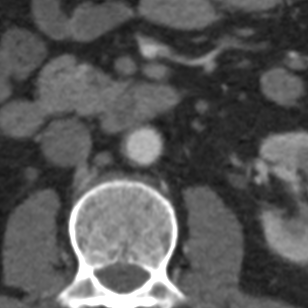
CT angiography of the abdomen, axial slice.
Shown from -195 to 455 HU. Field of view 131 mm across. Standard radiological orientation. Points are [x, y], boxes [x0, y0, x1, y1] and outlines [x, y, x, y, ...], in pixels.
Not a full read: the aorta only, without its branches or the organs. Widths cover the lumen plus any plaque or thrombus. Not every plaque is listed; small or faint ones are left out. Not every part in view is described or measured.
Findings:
Abdominal aorta [127, 128, 159, 164]: single lumen, without aneurysm or stenosis, diameter about 15 mm.
IMPRESSION
No aneurysm, dissection or stenosis here.